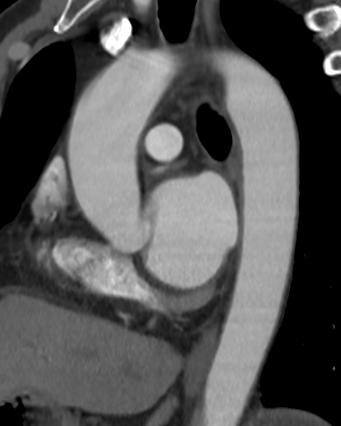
CT angiogram, oblique sagittal view along the aortic arch.
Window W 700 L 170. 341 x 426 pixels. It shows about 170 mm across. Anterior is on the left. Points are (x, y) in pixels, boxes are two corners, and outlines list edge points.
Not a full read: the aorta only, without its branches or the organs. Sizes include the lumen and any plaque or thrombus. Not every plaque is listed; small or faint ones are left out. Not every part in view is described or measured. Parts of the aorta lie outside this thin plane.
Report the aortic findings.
Aorta from the ascending part to the arch (70, 50)-(172, 193): not aneurysmal, dissected or narrowed, up to about 33 mm wide on this picture.
Aorta from the descending thoracic part to the diaphragm outline (226, 56) (247, 61) (266, 74) (287, 107) (297, 139) (296, 241) (288, 248) (287, 255) (293, 256) (292, 281) (279, 327) (274, 335) (266, 336) (249, 402) (233, 425) (207, 425) (206, 414) (200, 413) (203, 386) (222, 343) (243, 255) (244, 149) (228, 107): single lumen, without aneurysm or stenosis, greatest width here about 28 mm. Non-calcified plaque or thrombus: (203, 408); outline (289, 256) (293, 257) (292, 281) (282, 305) (279, 327) (275, 329) (275, 334) (271, 335) (274, 325) (272, 320) (276, 317) (279, 307) (277, 304) (280, 300); (294, 237).